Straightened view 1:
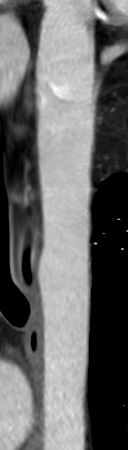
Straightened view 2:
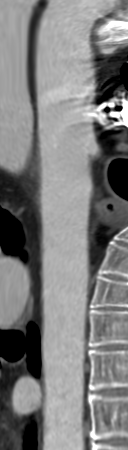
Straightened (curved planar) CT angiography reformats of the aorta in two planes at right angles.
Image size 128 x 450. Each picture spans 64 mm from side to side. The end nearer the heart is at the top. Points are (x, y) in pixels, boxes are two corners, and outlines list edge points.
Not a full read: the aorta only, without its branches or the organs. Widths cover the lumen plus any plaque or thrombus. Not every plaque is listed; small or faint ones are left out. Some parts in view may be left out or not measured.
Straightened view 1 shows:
[{"segment": "aorta from the ascending part to the descending thoracic part", "location": "(38, 0)-(95, 449)", "finding": "no aneurysm, dissection or stenosis", "size": "up to about 26 mm wide on this picture"}]
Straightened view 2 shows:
[{"segment": "aorta from the ascending part to the descending thoracic part", "location": "(38, 0)-(96, 449)", "finding": "no aneurysm, dissection or stenosis", "size": "greatest width here about 27 mm"}]
Conclusion:
No aneurysm, dissection or stenosis here.